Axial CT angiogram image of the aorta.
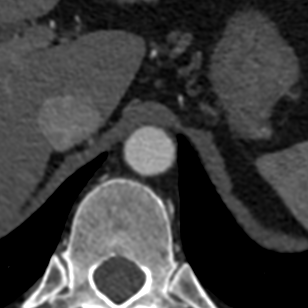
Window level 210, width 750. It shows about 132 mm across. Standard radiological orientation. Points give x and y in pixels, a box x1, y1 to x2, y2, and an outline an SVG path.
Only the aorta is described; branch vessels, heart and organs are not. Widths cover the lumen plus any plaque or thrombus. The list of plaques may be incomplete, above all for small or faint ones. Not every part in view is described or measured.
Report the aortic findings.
[{"segment": "aorta", "location": "x1=125 y1=127 x2=172 y2=173", "finding": "not aneurysmal, dissected or narrowed", "size": "diameter about 20 mm"}]